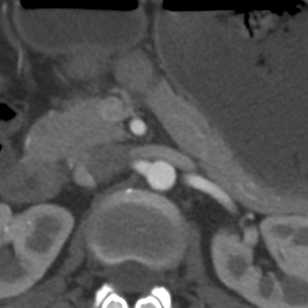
CT angiogram of the abdomen, axial slice.
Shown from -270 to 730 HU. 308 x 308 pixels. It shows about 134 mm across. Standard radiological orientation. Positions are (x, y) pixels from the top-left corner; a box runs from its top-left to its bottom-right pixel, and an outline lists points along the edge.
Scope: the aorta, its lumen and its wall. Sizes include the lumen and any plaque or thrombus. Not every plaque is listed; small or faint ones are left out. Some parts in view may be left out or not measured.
Aorta:
Abdominal aorta (142, 160)-(174, 188): unremarkable, measuring 15 by 12 mm. Patent lumen: near 450 HU.
Impression:
Normal aorta here.